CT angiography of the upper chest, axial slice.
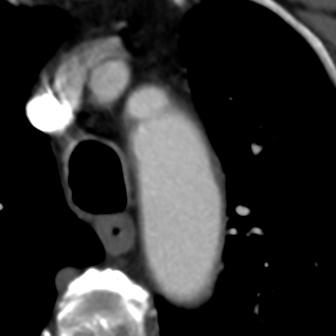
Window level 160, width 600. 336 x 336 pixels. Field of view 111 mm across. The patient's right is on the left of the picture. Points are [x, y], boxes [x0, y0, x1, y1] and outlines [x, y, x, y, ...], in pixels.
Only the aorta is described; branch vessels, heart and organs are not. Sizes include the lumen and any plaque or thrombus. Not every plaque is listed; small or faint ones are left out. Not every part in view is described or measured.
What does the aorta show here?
[{"segment": "aortic arch", "location": "[133, 99, 217, 296]", "finding": "no aneurysm, dissection or stenosis", "size": "cut lengthwise, about 24 mm wide", "lumen": "near 270 HU"}]